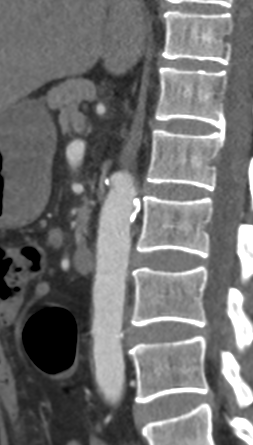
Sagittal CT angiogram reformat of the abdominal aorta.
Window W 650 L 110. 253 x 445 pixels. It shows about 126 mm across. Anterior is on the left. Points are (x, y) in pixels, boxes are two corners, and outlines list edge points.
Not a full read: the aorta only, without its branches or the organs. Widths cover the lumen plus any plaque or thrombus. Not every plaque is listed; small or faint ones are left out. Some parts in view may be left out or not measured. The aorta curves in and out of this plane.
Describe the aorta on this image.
Abdominal aorta: outline (116, 173) (131, 178) (132, 201) (140, 209) (128, 233) (124, 268) (128, 280) (123, 282) (127, 298) (120, 315) (122, 385) (115, 398) (102, 398) (95, 391) (89, 364) (95, 341) (89, 308) (95, 304) (101, 212) (113, 188) (105, 180)
- finding: not aneurysmal, dissected or narrowed
- size: up to about 16 mm wide on this picture
- non-calcified plaque or thrombus: (92, 311); outline (91, 349) (94, 352) (94, 374) (91, 373) (89, 364) (91, 360) (89, 350); (101, 391)
- wall calcification: (106, 181); (136, 203)